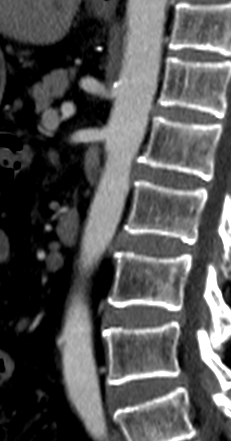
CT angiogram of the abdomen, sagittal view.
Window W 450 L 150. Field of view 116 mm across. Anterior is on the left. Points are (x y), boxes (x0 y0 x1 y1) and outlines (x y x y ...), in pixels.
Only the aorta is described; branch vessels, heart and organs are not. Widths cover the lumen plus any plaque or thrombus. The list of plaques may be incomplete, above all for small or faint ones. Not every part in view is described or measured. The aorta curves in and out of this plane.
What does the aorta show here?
Aorta from the descending thoracic part to the abdominal part: outline (129 0 166 0 155 89 143 136 130 160 127 190 112 236 100 254 92 258 91 264 85 264 82 259 85 256 84 237 109 156 105 151 105 136 116 103 113 85 123 73 126 61)
- finding: not aneurysmal, dissected or narrowed
- size: greatest width here about 18 mm
- calcified plaque: (115 85)
Abdominal aorta: outline (76 304 84 307 90 328 89 346 99 395 95 401 73 401 65 376 63 333 66 322 70 318 71 308)
- finding: single lumen, without aneurysm or stenosis
- size: greatest width here about 14 mm